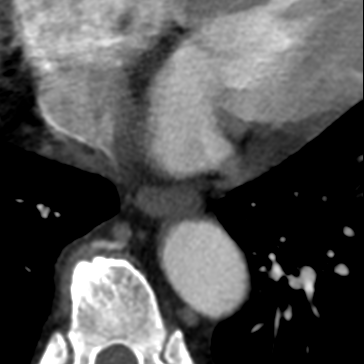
CT angiography of the chest, axial slice.
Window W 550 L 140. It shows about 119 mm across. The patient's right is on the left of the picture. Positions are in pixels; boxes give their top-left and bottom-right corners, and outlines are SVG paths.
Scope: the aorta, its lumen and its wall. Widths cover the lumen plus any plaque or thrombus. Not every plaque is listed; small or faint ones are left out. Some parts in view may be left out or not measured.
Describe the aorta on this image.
Descending aorta x1=163 y1=222 x2=244 y2=314: single lumen, without aneurysm or stenosis, short axis about 24 mm (oblique cut).